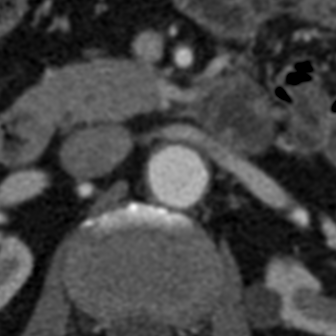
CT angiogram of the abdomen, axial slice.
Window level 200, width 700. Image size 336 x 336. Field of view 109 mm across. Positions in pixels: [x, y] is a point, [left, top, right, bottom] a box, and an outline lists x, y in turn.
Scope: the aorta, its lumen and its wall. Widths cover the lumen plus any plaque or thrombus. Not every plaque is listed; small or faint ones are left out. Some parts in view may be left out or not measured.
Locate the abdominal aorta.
[149, 147, 206, 206].
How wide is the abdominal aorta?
About 19 mm across.
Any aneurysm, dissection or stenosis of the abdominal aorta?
Not aneurysmal, dissected or narrowed.
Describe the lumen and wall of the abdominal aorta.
Lumen: about 310 HU.